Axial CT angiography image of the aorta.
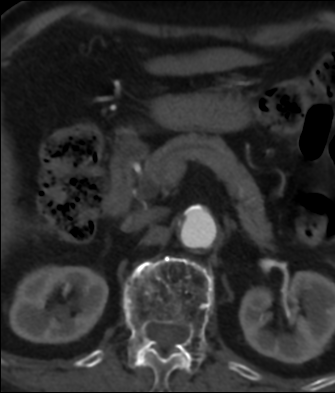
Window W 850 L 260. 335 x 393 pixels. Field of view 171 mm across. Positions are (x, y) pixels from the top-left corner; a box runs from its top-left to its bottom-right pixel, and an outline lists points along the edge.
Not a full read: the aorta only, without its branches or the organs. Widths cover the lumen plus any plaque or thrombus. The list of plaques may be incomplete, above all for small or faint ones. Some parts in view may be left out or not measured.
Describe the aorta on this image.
Aorta outline (194, 204) (202, 204) (210, 208) (219, 221) (219, 232) (215, 243) (202, 252) (189, 251) (179, 242) (177, 236) (179, 218): not aneurysmal, dissected or narrowed, about 24 mm across. Patent lumen: (199, 229), near 400 HU. Non-calcified wall material: (199, 250), on the posterior side, about 60 HU. Wall calcification: (197, 207), on the anterior side.